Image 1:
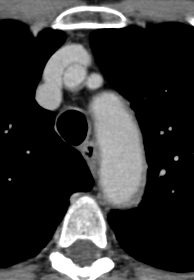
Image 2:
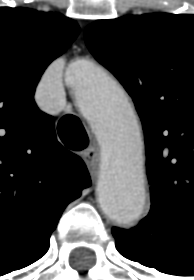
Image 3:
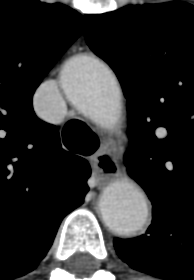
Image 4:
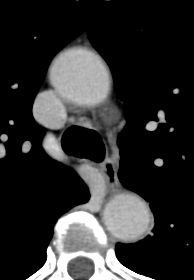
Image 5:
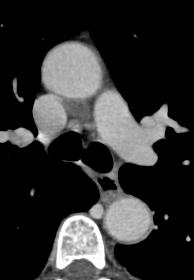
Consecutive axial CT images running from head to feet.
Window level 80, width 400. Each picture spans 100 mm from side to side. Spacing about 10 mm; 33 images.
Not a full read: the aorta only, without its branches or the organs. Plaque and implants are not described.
Images 1-5 pass through the ascending aorta, aortic arch and descending thoracic aorta.
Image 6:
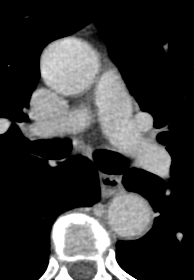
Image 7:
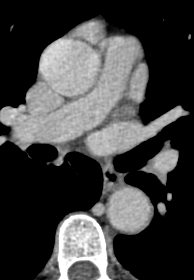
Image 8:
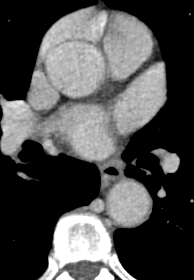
Images 6 to 8: ascending aorta and descending thoracic aorta.
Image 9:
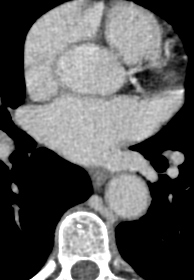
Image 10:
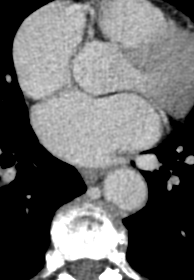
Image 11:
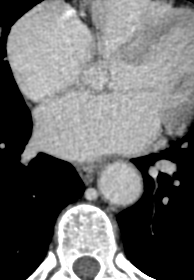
Images 9 to 11: proximal ascending aorta and descending thoracic aorta.
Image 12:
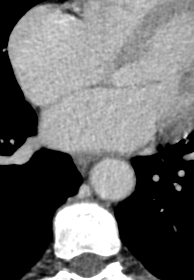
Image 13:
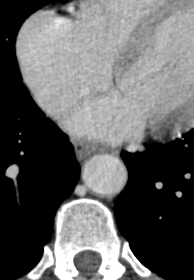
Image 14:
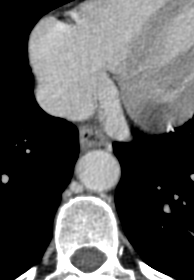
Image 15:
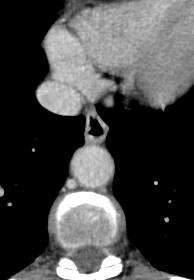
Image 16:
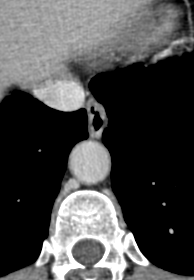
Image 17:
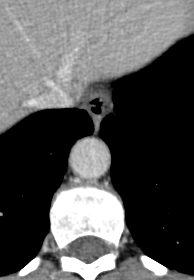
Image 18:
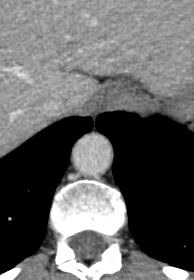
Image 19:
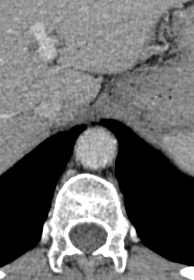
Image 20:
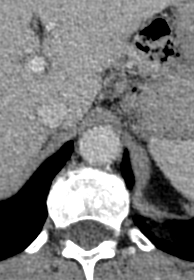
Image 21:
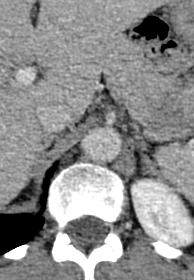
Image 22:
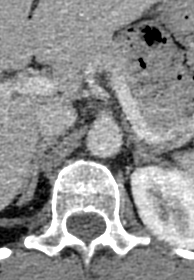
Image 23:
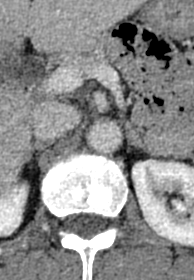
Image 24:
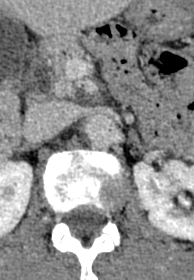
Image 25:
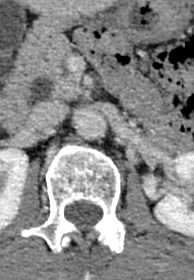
Images 22 to 25: abdominal aorta.
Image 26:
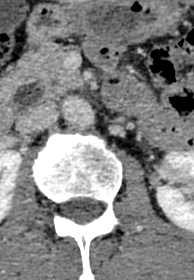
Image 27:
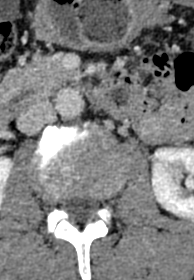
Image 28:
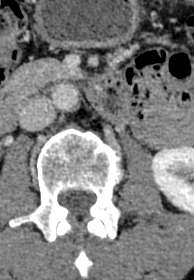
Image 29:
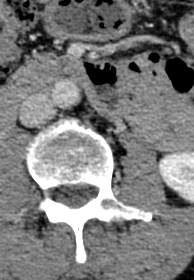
Images 26 to 29: abdominal aorta.
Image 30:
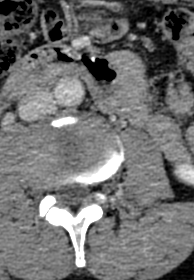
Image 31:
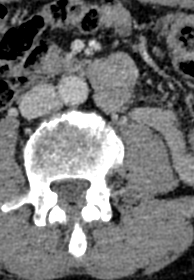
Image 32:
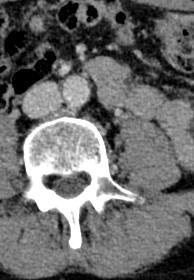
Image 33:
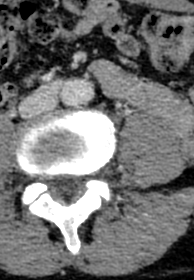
Images 30-33 pass through the abdominal aorta and aortic bifurcation.
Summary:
Venous phase. Attenuation in the aorta is near 160 HU. No aneurysm or dissection.